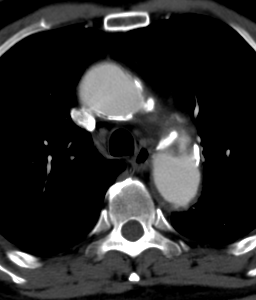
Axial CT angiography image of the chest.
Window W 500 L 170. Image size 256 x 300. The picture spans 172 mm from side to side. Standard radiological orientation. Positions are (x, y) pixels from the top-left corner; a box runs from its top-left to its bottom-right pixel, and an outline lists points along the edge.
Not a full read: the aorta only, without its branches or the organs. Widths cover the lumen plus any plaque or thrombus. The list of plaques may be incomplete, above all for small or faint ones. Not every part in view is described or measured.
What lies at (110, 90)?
Contrast-filled lumen of the ascending aorta.
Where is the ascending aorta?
(80, 62)-(154, 121).
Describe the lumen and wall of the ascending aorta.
Contrast-filled lumen: near 250 HU. Calcified plaque: (120, 118), on the posterior side; (152, 101), on the left side.
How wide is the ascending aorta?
Short axis about 36 mm (oblique cut).
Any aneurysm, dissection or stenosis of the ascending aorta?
Slightly wide (borderline), with no dissection or stenosis.
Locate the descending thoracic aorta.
(152, 131)-(199, 210).
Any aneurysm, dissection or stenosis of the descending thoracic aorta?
Mildly dilated; no dissection or stenosis.
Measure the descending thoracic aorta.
About 32 mm wide, cut at a slant.
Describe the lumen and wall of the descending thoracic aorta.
Contrast-filled lumen: outline (182, 134) (188, 139) (184, 151) (188, 155) (192, 153) (199, 179) (194, 195) (186, 204) (176, 207) (161, 194) (155, 183) (154, 156) (166, 146) (167, 152) (174, 157) (180, 155) (179, 143) (174, 139). Non-calcified wall material: (160, 200), along the posterior wall. Calcified plaque: (196, 150), on the left anterior side.